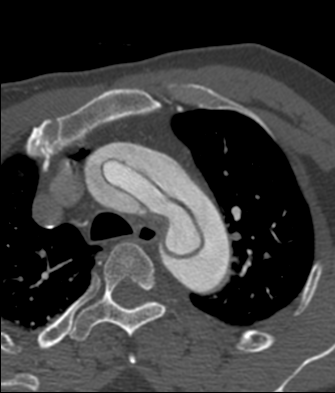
Axial CT angiography image of the upper chest.
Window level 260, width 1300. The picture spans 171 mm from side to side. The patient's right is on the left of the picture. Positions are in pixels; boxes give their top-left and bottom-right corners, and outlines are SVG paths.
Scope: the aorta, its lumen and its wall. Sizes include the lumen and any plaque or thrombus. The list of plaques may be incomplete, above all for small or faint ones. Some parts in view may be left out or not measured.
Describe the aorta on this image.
Aortic arch outline M115 141L139 144L169 156L185 170L211 200L220 215L230 242L227 279L215 290L198 292L189 289L161 262L159 242L168 227L164 219L152 215L118 213L116 210L101 205L90 194L85 181L86 160L97 148Z: dissected, with a true and a false lumen, seen along its length, about 35 mm in width. True lumen: outline M103 160H120L128 169L143 173L148 178L147 180L152 181L160 191L164 190L166 193L174 195L171 199L182 207L194 221L170 222L163 215L153 214L138 198L118 186L110 184L102 173Z; outline M169 224H195L202 235V246L188 256L183 254L178 256L173 251H167L163 240L165 239L164 232Z. False lumen: (x=205, y=271), near 520 HU.